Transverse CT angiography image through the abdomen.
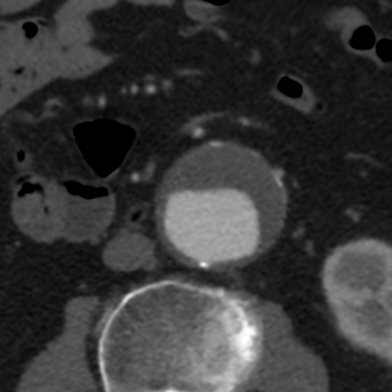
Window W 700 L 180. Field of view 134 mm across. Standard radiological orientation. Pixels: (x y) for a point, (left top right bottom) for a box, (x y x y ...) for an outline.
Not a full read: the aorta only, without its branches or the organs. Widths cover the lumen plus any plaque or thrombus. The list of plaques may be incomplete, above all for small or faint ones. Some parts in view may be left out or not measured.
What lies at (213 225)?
Contrast-filled lumen of the abdominal aorta.
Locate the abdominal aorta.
(158 143 285 268).
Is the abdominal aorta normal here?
Aneurysmal dilatation.
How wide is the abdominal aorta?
44 x 41 mm.
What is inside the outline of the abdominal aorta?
Contrast-filled lumen: (213 225), on the right posterior side. Non-calcified wall material: outline (222 143 253 151 274 172 277 185 283 189 285 213 281 227 259 252 254 251 258 239 256 210 241 191 173 193 167 201 165 219 158 219 160 193 174 169 192 151), on the left anterior side. Wall calcification: (203 264), along the posterior wall.